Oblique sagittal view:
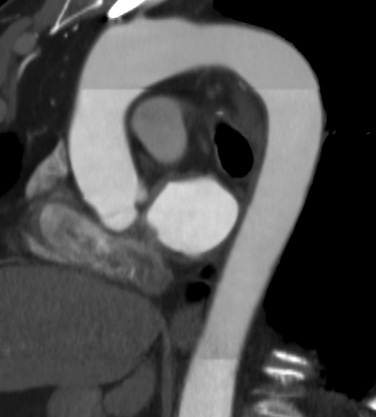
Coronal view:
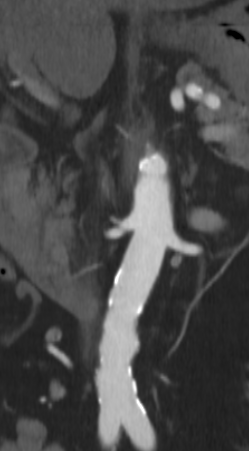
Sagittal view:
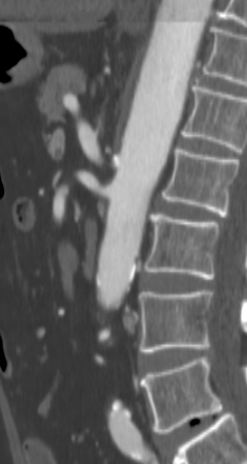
Oblique sagittal, coronal and sagittal CT reformats along the aorta.
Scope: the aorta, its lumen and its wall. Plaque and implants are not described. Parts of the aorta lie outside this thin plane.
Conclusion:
This is an arterial-phase CT angiogram. Attenuation in the aorta is near 490 HU. Aorta of a patient over 70, with age-related change at most.